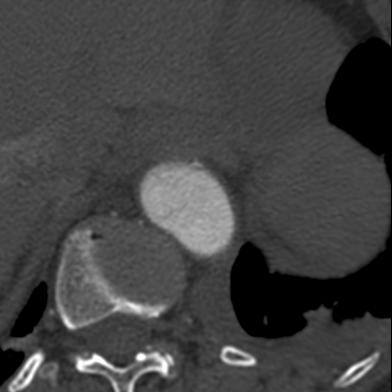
CT angiography of the aorta, axial slice.
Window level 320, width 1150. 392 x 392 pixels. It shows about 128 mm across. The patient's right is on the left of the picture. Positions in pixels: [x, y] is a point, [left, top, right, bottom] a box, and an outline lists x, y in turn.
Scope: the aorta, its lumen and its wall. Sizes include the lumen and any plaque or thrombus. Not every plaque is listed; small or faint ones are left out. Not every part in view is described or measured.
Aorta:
Aorta [139, 159, 235, 256]: no aneurysm, dissection or stenosis, short axis about 25 mm (oblique cut).
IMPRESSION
No aneurysm, dissection or stenosis here.